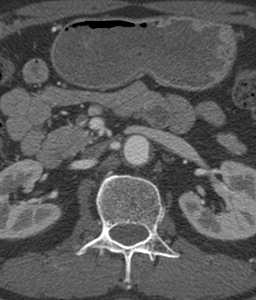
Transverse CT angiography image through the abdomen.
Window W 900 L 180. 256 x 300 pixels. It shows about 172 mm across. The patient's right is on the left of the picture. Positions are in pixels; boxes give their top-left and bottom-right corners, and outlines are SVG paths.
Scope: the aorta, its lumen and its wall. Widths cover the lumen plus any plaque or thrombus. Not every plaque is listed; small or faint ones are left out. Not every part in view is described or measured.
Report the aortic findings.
Abdominal aorta: x1=125 y1=136 x2=148 y2=163
- finding: no aneurysm, dissection or stenosis
- size: 20 x 16 mm